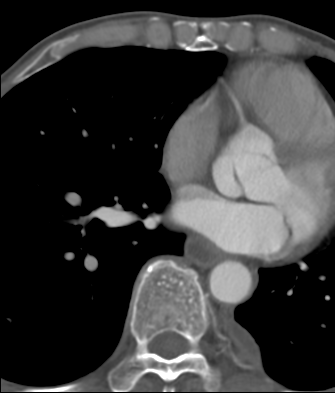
CT angiogram of the chest, axial slice.
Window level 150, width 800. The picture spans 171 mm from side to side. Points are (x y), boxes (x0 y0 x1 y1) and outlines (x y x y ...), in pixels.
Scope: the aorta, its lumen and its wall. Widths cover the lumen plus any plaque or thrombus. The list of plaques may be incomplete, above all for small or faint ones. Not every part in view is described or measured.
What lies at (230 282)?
Patent lumen of the descending thoracic aorta.
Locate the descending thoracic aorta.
(211 263 249 302).
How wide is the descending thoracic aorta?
Measuring 20 by 20 mm.
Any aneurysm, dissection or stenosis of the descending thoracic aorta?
Not aneurysmal, dissected or narrowed.
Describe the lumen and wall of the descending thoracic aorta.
Patent lumen: about 320 HU.